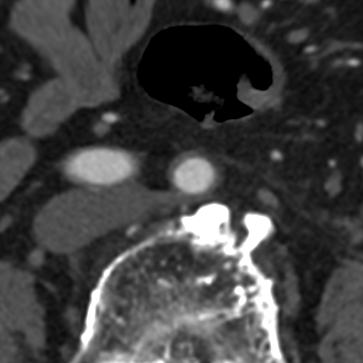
Transverse CT angiogram image through the lower abdomen.
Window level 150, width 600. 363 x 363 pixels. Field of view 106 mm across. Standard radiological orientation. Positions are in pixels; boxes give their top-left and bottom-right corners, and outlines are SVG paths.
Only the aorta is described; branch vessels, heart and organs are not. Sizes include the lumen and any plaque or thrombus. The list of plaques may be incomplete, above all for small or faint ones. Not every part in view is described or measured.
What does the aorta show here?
[{"segment": "right iliac artery", "location": "(x=110, y=172)", "finding": "no dissection or stenosis seen"},
{"segment": "left iliac artery", "location": "x1=177 y1=164 x2=209 y2=191", "finding": "not aneurysmal, dissected or narrowed", "size": "about 8 mm wide, cut at a slant"}]